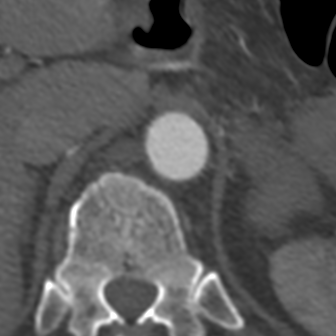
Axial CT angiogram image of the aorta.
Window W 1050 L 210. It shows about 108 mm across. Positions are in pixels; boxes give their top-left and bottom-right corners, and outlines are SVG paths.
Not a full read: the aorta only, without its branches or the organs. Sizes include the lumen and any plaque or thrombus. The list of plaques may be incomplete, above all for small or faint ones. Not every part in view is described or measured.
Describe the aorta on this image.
[{"segment": "aorta", "location": "x1=147 y1=112 x2=207 y2=180", "finding": "no aneurysm, dissection or stenosis", "size": "22 x 20 mm", "patent lumen": "near 420 HU"}]